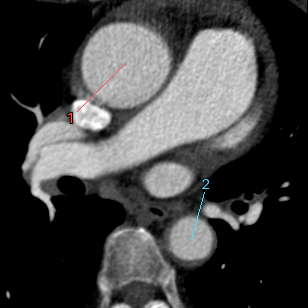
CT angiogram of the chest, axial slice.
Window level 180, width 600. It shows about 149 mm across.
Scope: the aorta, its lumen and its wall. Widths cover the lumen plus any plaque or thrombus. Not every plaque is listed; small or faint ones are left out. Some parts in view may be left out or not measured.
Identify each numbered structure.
1. Lumen of the ascending aorta.
2. Lumen of the descending thoracic aorta.
Mild dilatation of the ascending aorta. Atherosclerosis, with non-calcified plaque or thrombus.